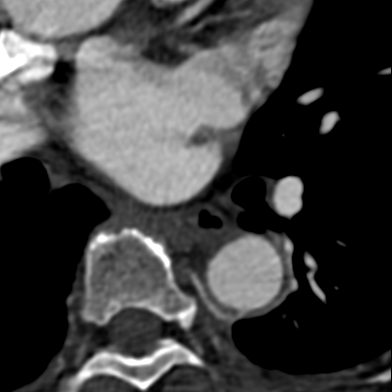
Axial CT angiogram image of the chest.
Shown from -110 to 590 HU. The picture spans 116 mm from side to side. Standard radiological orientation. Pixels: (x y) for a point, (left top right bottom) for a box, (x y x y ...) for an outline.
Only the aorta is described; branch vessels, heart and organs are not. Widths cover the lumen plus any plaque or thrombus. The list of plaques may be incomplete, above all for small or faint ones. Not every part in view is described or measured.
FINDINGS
Descending thoracic aorta outline (243 236 266 240 280 256 278 293 255 309 224 305 207 282 209 261 225 245): no aneurysm, dissection or stenosis, measuring 23 by 22 mm.
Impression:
No aneurysm, dissection or stenosis here.